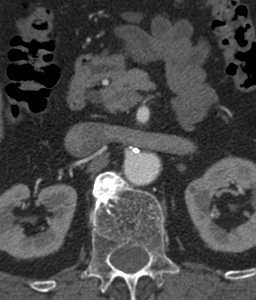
Axial CT angiogram image of the abdomen.
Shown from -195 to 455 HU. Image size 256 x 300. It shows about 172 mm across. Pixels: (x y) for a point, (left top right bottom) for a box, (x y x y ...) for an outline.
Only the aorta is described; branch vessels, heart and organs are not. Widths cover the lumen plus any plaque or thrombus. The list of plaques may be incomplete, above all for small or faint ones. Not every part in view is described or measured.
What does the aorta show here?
Abdominal aorta: (123 149 159 185)
- finding: no aneurysm, dissection or stenosis
- size: measuring 25 by 24 mm
- contrast-filled lumen: about 250 HU
- wall calcification: (136 150), along the anterior wall